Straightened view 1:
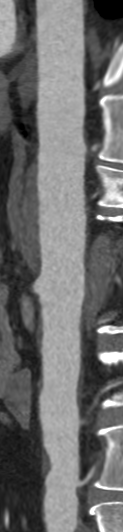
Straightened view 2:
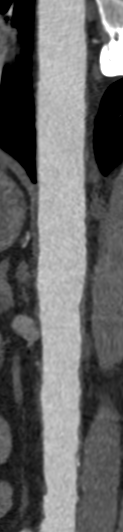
CT angiography: the aorta straightened along its center line, two perpendicular views.
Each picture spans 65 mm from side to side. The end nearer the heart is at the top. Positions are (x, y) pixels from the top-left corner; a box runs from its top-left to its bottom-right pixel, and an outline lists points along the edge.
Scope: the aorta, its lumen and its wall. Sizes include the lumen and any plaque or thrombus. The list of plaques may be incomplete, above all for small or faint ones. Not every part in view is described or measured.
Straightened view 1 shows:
Aorta from the descending thoracic part to the abdominal part (35, 0)-(86, 531): not aneurysmal, dissected or narrowed, greatest width here about 24 mm. Non-calcified wall material: outline (38, 331) (43, 332) (41, 350) (36, 344); outline (44, 447) (51, 462) (51, 469) (47, 475) (42, 474) (41, 468) (43, 465) (41, 450); outline (81, 376) (83, 378) (79, 387) (81, 389) (80, 404) (77, 405) (75, 396) (77, 379).
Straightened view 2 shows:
Aorta from the descending thoracic part to the abdominal part (38, 0)-(85, 531): single lumen, without aneurysm or stenosis, greatest width here about 24 mm. Non-calcified wall material: (76, 512); (80, 311).
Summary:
No aneurysm, dissection or stenosis here. Non-calcified plaque or thrombus.